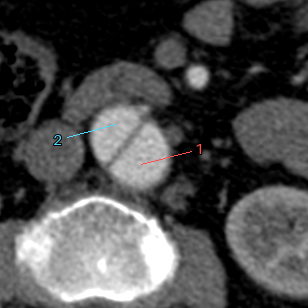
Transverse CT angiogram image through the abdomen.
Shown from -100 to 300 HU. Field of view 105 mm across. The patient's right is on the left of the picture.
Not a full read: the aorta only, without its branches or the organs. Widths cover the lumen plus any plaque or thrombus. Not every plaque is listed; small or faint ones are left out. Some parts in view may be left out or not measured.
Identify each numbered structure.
1. False lumen of the abdominal aorta.
2. True lumen of the abdominal aorta.
Dissection of the abdominal aorta.